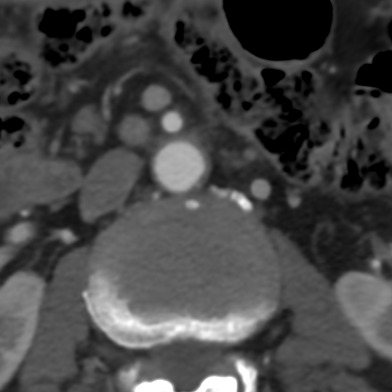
Axial CT angiogram image of the abdomen.
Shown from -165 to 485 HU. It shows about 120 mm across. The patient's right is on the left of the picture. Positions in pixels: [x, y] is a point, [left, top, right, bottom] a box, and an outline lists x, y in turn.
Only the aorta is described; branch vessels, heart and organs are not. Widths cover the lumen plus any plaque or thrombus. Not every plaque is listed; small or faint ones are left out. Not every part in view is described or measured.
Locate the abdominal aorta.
[153, 135, 207, 192].
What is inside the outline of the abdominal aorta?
Contrast-filled lumen: near 280 HU.
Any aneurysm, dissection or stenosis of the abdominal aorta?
No aneurysm, dissection or stenosis.
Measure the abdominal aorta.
18 x 17 mm.